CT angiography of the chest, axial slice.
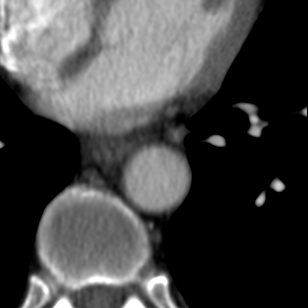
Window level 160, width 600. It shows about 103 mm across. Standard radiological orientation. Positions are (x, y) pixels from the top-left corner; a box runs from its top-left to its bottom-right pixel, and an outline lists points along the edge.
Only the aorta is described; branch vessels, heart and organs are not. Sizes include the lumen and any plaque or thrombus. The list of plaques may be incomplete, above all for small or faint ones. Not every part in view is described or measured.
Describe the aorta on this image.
[{"segment": "descending aorta", "location": "(126, 148)-(185, 209)", "finding": "normal", "size": "diameter about 20 mm", "contrast-filled lumen": "near 230 HU"}]